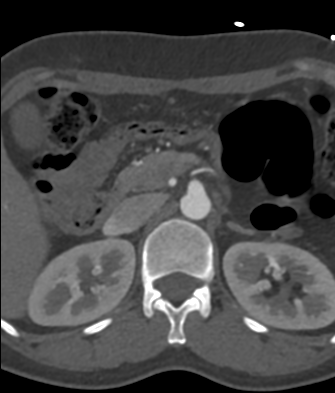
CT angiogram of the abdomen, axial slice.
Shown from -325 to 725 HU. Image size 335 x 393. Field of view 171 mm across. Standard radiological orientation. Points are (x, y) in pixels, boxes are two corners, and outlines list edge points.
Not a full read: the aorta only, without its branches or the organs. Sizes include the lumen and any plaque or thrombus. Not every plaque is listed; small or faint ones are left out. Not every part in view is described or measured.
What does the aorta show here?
Abdominal aorta outline (193, 182) (198, 182) (202, 186) (209, 200) (209, 211) (200, 218) (190, 218) (181, 209) (181, 199): normal, about 14 mm wide, cut at a slant.